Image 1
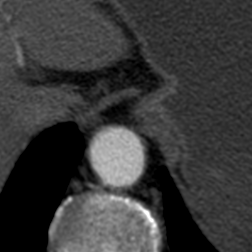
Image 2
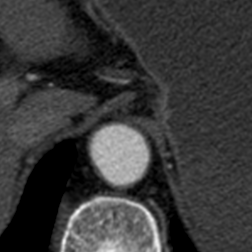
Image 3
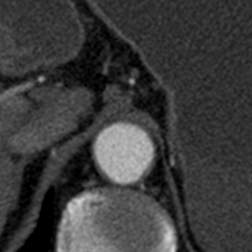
Consecutive axial CT angiography images running from head to feet.
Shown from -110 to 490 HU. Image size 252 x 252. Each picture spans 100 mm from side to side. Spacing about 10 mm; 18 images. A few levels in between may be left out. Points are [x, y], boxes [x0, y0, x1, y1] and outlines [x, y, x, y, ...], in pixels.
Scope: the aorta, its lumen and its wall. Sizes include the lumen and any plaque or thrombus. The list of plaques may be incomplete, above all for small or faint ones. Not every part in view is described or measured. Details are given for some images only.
Image 3. Aorta [93, 121, 158, 186]: no aneurysm, dissection or stenosis, 26 x 26 mm. Contrast-filled lumen: [123, 152]. Non-calcified plaque or thrombus: [150, 168], along the left wall.
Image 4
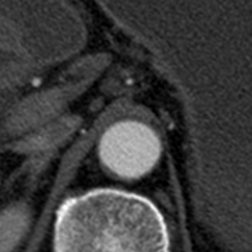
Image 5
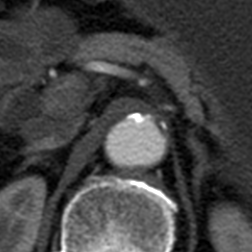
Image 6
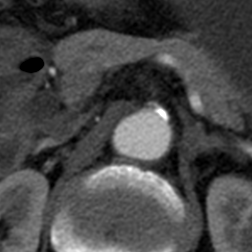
Image 6. Abdominal aorta [113, 107, 170, 164]: not aneurysmal, dissected or narrowed, diameter about 23 mm. Non-calcified plaque or thrombus: [135, 161], on the posterior side. Calcified plaque: [162, 113], on the left anterior side.
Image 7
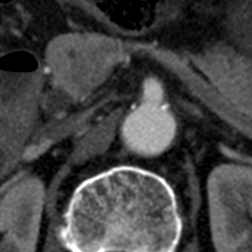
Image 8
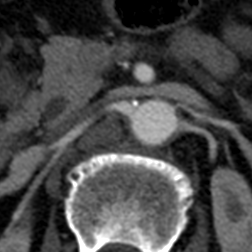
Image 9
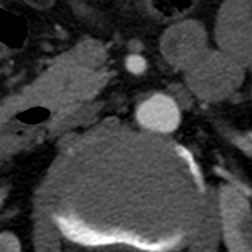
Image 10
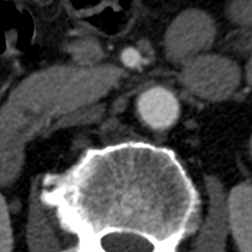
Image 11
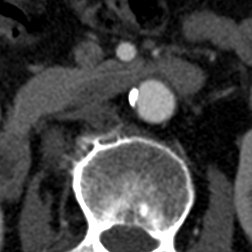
Image 8. Abdominal aorta [118, 97, 178, 145]: not aneurysmal, dissected or narrowed, short axis about 18 mm (oblique cut). Calcified plaque: [135, 103], on the right anterior side.
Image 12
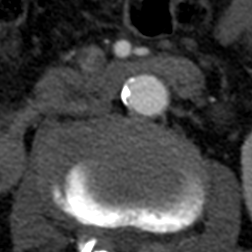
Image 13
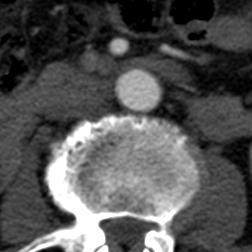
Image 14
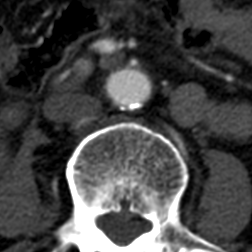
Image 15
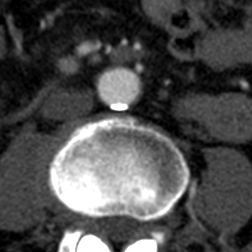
Image 13. Abdominal aorta [115, 67, 161, 113]: single lumen, without aneurysm or stenosis, diameter about 18 mm. Contrast-filled lumen: [138, 89].
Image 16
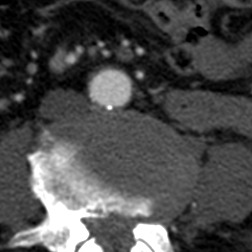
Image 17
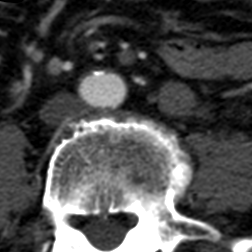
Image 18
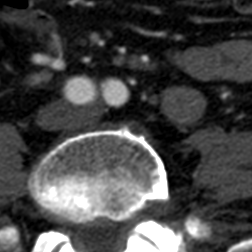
Image 18. Right iliac artery [68, 79, 94, 103]: no aneurysm, dissection or stenosis, about 10 mm wide, cut at a slant. Left iliac artery [103, 80, 126, 103]: not aneurysmal, dissected or narrowed, about 9 mm wide, cut at a slant.
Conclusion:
Mild dilatation of the aorta, seen on image 5. No dissection or stenosis on these images. Atherosclerosis, with calcified and non-calcified wall material.